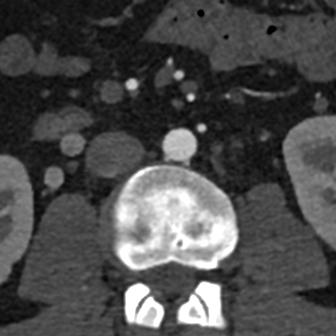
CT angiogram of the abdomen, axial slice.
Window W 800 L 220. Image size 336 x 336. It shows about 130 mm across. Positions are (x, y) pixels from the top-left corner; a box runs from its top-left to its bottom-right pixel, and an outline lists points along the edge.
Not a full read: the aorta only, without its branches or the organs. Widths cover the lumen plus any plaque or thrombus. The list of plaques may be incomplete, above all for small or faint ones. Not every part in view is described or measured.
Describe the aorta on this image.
Abdominal aorta (164, 130)-(195, 159): normal, diameter about 12 mm.